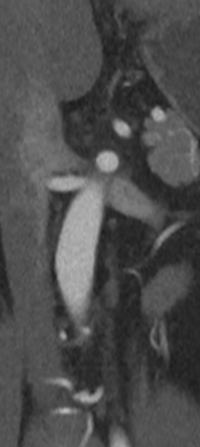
CT angiogram of the abdomen, coronal view.
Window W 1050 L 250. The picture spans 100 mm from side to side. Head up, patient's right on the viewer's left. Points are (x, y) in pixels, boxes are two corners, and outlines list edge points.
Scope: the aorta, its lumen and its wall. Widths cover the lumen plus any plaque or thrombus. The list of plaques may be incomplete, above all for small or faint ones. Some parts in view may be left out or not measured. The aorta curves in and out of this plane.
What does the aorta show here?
Abdominal aorta (56, 178)-(101, 314): no aneurysm, dissection or stenosis, up to about 18 mm wide on this picture.